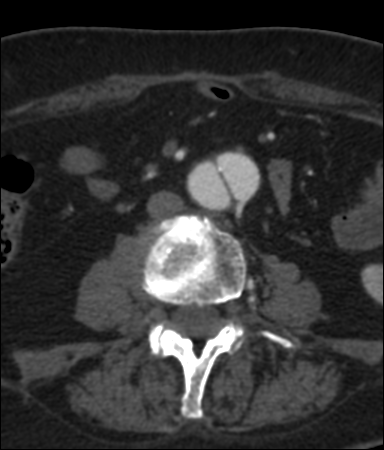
Transverse CT angiogram image through the abdomen.
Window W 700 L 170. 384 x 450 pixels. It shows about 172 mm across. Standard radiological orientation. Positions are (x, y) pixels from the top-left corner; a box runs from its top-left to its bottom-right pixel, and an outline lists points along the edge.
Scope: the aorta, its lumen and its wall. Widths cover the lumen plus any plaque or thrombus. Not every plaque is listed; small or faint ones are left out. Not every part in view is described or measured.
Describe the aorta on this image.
Abdominal aorta: (189, 153)-(257, 209)
- finding: dissected, with a true and a false lumen
- size: 32 x 24 mm
- true lumen: (241, 175), on the left anterior side, about 290 HU
- false lumen: outline (206, 162) (218, 168) (218, 176) (228, 195) (228, 203) (224, 207) (204, 206) (189, 189) (189, 176) (198, 165), on the right side, near 280 HU
- non-calcified plaque or thrombus: (233, 203), on the left posterior side